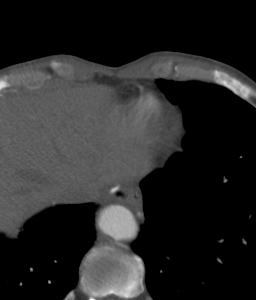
CT angiogram of the aorta, axial slice.
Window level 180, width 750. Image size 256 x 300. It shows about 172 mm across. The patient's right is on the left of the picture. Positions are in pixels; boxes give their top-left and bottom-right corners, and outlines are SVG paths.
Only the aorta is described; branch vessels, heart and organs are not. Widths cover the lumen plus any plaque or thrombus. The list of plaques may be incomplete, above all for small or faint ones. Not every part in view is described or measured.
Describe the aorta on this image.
[{"segment": "aorta", "location": "x1=99 y1=206 x2=135 y2=238", "finding": "not aneurysmal, dissected or narrowed", "size": "about 21 mm wide, cut at a slant", "contrast-filled lumen": "about 310 HU"}]